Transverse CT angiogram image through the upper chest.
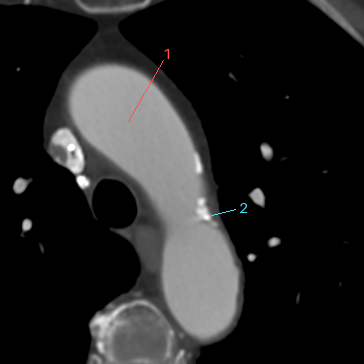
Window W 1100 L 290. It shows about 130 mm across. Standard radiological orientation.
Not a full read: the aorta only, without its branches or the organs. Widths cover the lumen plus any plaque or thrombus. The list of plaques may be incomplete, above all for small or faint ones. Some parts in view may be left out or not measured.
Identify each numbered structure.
1. Lumen of the aortic arch.
2. Calcified plaque in the aortic arch.
No aneurysm, dissection or stenosis here. Atherosclerosis, with aortic wall calcification.